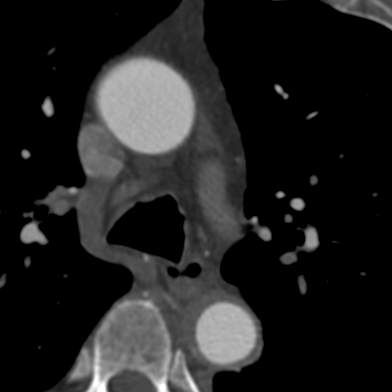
Axial CT angiogram image of the chest.
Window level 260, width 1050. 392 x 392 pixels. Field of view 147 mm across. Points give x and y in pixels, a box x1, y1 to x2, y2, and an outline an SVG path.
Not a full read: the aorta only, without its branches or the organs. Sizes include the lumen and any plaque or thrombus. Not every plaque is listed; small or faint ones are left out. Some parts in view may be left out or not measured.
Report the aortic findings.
Ascending aorta x1=97 y1=58 x2=193 y2=152: borderline in width, below aneurysm size; no dissection or stenosis, measuring 38 by 33 mm.
Descending aorta x1=188 y1=300 x2=256 y2=364: no aneurysm, dissection or stenosis, measuring 27 by 23 mm. Patent lumen: about 460 HU. Non-calcified wall material: outline M209 300L214 303L207 306L196 321L194 345L188 334V321L192 311Z, along the right anterior wall.